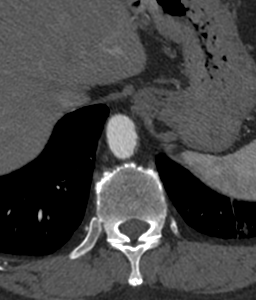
Axial CT angiogram image of the aorta.
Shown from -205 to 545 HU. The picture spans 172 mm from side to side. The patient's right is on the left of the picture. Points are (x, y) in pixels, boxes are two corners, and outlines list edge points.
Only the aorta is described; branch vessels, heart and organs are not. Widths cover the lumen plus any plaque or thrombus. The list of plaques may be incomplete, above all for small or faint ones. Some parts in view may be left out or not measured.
Findings:
Aorta (108, 116)-(139, 157): single lumen, without aneurysm or stenosis, short axis about 20 mm (oblique cut). Patent lumen: about 320 HU. Non-calcified wall material: (136, 147), on the left posterior side.
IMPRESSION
No aneurysm, dissection or stenosis here. Atherosclerosis, with non-calcified plaque or thrombus.